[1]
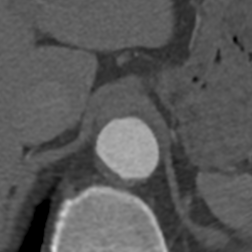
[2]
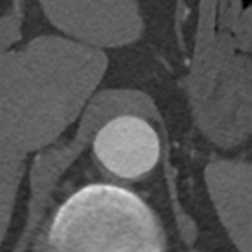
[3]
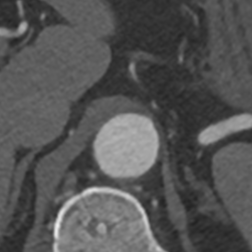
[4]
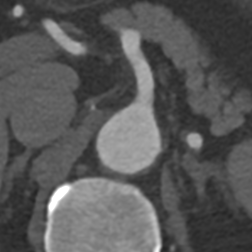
CT angiography of the aorta, axial stack going downward.
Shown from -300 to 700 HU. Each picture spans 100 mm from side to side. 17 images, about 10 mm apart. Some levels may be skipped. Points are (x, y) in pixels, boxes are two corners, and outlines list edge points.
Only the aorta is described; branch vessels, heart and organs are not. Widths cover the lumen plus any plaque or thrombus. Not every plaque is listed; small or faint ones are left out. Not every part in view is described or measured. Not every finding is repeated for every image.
Image 4. Aorta outline (129, 105) (149, 105) (153, 109) (153, 117) (160, 131) (161, 151) (141, 170) (122, 173) (108, 168) (100, 160) (96, 139) (100, 129): mildly dilated, measuring 29 by 24 mm.
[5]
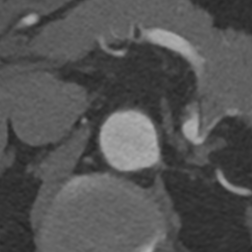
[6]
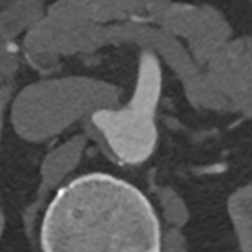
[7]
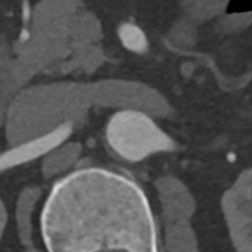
Image 5. Abdominal aorta outline (125, 110) (136, 110) (146, 115) (153, 124) (158, 141) (158, 153) (153, 163) (137, 170) (115, 168) (108, 163) (100, 146) (102, 125) (112, 113): not aneurysmal, dissected or narrowed, 25 x 23 mm.
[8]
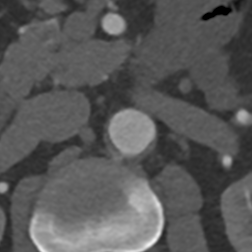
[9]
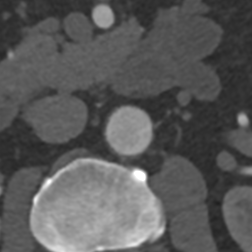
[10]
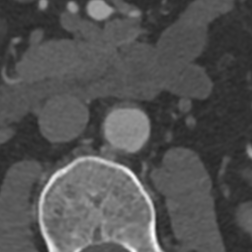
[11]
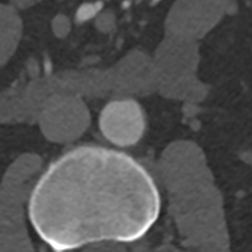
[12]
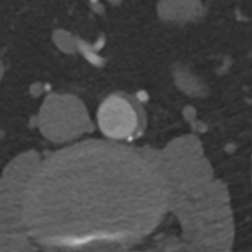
Image 9. Abdominal aorta outline (120, 107) (143, 110) (151, 124) (149, 143) (135, 155) (121, 155) (107, 141) (107, 123) (112, 113): single lumen, without aneurysm or stenosis, 20 x 18 mm.
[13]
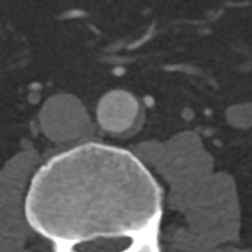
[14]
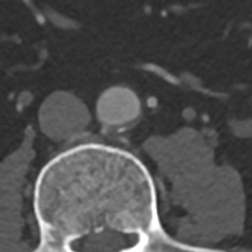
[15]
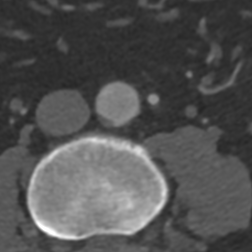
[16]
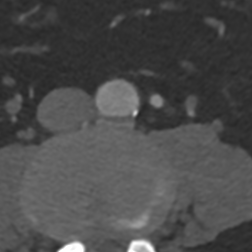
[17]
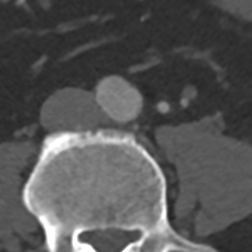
Image 16. Abdominal aorta outline (110, 81) (124, 81) (134, 90) (138, 97) (138, 110) (134, 114) (105, 116) (98, 109) (98, 90): not aneurysmal, dissected or narrowed, measuring 18 by 14 mm. Calcified plaque: (135, 112), on the left posterior side.
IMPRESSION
Mild dilatation of the aorta, seen from images 3 to 4. No dissection or stenosis on these images. Atherosclerosis, with calcified and non-calcified wall material.